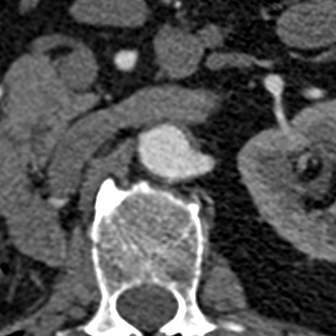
Transverse CT angiography image through the aorta.
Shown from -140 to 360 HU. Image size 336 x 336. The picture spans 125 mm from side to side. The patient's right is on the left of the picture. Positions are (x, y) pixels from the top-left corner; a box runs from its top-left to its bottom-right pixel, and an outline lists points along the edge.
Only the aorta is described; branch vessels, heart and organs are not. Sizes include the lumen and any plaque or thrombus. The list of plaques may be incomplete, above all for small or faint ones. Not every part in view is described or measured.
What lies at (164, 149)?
Patent lumen of the aorta.
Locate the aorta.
(140, 125)-(201, 182).
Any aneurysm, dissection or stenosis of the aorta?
Single lumen, without aneurysm or stenosis.
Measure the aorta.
About 18 mm wide, cut at a slant.
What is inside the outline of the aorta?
Patent lumen: about 230 HU.